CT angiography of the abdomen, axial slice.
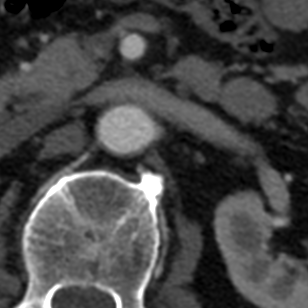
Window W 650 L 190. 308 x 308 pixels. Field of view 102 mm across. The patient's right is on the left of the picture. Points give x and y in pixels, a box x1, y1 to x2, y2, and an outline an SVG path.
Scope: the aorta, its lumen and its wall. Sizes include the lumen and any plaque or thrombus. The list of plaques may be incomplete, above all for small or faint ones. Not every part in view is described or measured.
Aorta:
Abdominal aorta x1=98 y1=104 x2=156 y2=154: single lumen, without aneurysm or stenosis, measuring 19 by 16 mm.
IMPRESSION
No aneurysm, dissection or stenosis here.